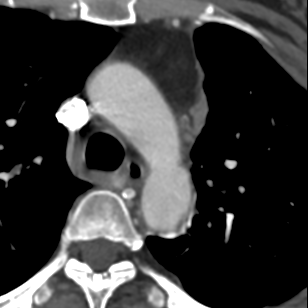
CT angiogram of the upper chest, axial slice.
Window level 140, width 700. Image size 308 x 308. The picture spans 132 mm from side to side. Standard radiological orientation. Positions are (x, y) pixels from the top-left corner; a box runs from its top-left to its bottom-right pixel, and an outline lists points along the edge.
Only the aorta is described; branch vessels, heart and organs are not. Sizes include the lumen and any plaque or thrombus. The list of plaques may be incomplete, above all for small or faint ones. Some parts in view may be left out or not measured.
Aorta:
Aortic arch outline (108, 66) (127, 66) (137, 71) (152, 86) (170, 115) (176, 135) (176, 165) (187, 177) (188, 185) (185, 207) (170, 224) (150, 224) (147, 221) (144, 213) (144, 191) (150, 179) (147, 163) (126, 132) (102, 113) (91, 109) (92, 84): unremarkable, cut lengthwise, about 23 mm wide.
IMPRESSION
Normal aorta here.